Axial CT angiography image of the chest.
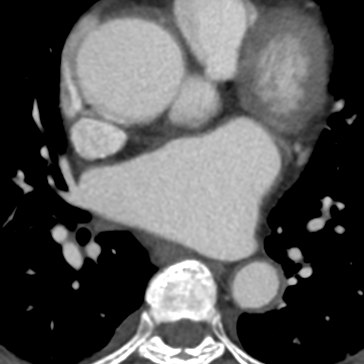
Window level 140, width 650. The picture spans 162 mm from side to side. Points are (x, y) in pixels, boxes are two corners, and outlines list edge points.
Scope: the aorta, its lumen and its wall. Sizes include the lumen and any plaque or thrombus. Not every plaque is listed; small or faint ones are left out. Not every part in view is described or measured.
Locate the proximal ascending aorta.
Outline (115, 20) (151, 23) (166, 32) (180, 52) (181, 81) (177, 93) (165, 108) (153, 117) (138, 123) (115, 123) (100, 117) (89, 108) (80, 93) (77, 53) (85, 38) (85, 29) (89, 25) (102, 26).
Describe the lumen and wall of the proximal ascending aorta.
Contrast-filled lumen: near 290 HU.
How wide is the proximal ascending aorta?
About 47 mm across.
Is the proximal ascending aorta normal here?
Aneurysm.
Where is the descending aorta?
Outline (258, 261) (271, 262) (285, 280) (284, 294) (264, 311) (243, 307) (234, 296) (237, 274) (244, 267).
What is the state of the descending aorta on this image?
Single lumen, without aneurysm or stenosis.
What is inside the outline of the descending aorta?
Contrast-filled lumen: (255, 285), near 280 HU. Non-calcified wall material: (281, 289), on the left side, about 60 HU.
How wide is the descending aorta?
Measuring 24 by 22 mm.